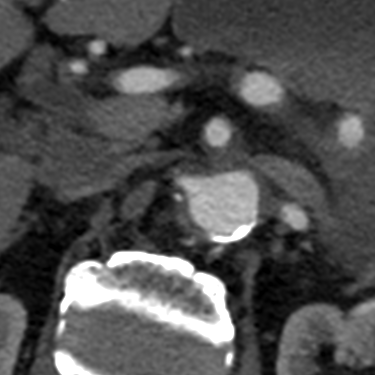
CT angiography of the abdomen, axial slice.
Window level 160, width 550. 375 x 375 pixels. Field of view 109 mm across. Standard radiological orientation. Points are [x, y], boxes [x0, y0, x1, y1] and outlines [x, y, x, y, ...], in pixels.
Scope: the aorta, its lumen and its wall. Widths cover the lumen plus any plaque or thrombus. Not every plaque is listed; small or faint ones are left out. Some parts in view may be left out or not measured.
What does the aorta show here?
Abdominal aorta outline [226, 174, 245, 174, 255, 186, 255, 223, 234, 242, 215, 242, 194, 219, 191, 186, 196, 181]: not aneurysmal, dissected or narrowed, 21 x 19 mm. Wall calcification: [241, 232], on the left posterior side.